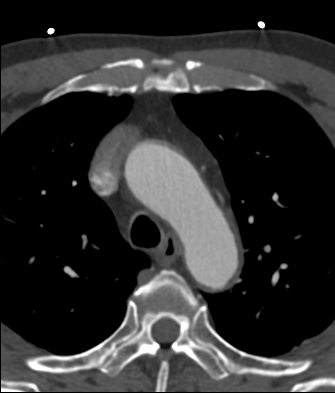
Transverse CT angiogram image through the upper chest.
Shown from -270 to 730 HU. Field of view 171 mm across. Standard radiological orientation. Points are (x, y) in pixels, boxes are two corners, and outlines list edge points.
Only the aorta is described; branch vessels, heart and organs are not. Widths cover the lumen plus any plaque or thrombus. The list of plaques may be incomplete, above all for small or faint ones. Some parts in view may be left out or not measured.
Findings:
Aortic arch outline (143, 141) (166, 145) (181, 155) (197, 172) (211, 198) (220, 209) (232, 233) (236, 248) (236, 269) (222, 287) (207, 286) (200, 283) (191, 274) (186, 264) (185, 247) (176, 230) (167, 219) (144, 205) (128, 186) (124, 175) (127, 157): not aneurysmal, dissected or narrowed, seen along its length, about 31 mm in width.
Conclusion:
No aneurysm, dissection or stenosis here.